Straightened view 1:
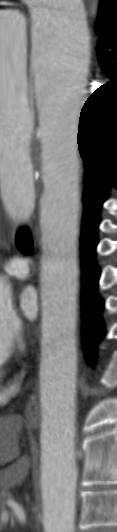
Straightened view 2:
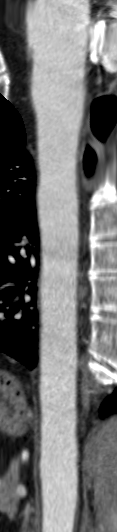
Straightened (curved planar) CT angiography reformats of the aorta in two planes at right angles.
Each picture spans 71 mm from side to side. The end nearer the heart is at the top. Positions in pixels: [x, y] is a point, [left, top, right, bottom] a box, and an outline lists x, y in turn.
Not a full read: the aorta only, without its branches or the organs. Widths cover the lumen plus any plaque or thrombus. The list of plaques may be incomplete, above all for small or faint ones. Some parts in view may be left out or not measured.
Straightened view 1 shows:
Aorta from the ascending part to the abdominal part outline [23, 0, 81, 0, 89, 36, 86, 99, 77, 117, 75, 145, 79, 202, 74, 531, 44, 531, 40, 516, 39, 278, 44, 250, 40, 184, 34, 176, 42, 170, 43, 148, 32, 73, 32, 14]: not aneurysmal, dissected or narrowed, up to about 34 mm wide on this picture. Non-calcified wall material: [41, 189]. Calcified plaque: [37, 174].
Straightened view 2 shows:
Aorta from the ascending part to the abdominal part [27, 0, 89, 531]: borderline in width in the ascending part, below aneurysm size; no dissection or stenosis, greatest width here about 36 mm.
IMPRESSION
Borderline calibre of the ascending aorta. Atherosclerosis, with calcified and non-calcified wall material.